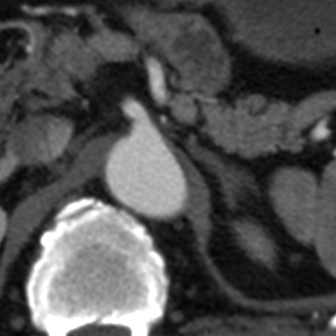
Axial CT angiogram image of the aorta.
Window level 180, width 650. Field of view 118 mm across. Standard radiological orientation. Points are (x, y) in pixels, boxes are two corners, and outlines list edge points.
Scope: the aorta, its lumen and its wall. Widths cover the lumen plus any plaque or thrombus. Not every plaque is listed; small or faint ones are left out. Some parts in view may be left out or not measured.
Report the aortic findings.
Aorta: (109, 133)-(184, 214)
- finding: single lumen, without aneurysm or stenosis
- size: short axis about 24 mm (oblique cut)